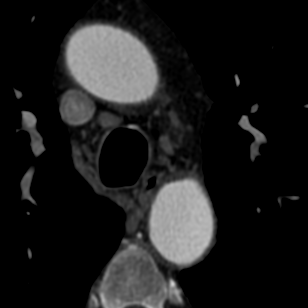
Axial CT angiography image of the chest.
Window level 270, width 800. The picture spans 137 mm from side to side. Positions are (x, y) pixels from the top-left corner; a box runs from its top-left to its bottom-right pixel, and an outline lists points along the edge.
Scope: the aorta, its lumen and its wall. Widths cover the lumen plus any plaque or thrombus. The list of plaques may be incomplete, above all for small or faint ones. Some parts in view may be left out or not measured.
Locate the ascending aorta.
Outline (88, 27) (111, 27) (128, 33) (146, 50) (155, 69) (155, 83) (152, 92) (146, 98) (134, 101) (103, 98) (91, 92) (76, 78) (67, 59) (67, 50) (72, 37).
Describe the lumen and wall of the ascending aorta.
Patent lumen: about 370 HU.
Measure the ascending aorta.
Short axis about 30 mm (oblique cut).
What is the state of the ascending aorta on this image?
No aneurysm, dissection or stenosis.
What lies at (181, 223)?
Patent lumen of the descending thoracic aorta.
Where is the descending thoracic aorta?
Outline (183, 180) (192, 180) (206, 198) (212, 219) (212, 230) (209, 242) (197, 257) (189, 262) (176, 262) (168, 259) (151, 239) (151, 212) (159, 192) (166, 185).
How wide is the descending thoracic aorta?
About 28 mm wide, cut at a slant.
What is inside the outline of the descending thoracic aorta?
Patent lumen: about 400 HU.
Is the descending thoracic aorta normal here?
Not aneurysmal, dissected or narrowed.